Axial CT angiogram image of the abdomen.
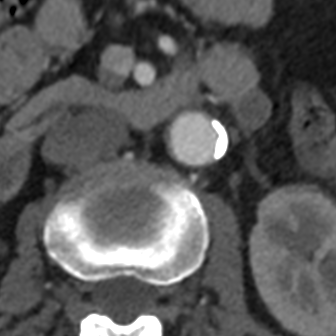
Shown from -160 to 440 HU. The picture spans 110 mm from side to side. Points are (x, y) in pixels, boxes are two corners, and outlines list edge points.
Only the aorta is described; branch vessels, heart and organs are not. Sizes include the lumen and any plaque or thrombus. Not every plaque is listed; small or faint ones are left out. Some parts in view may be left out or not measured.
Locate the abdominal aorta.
(166, 115)-(227, 168).
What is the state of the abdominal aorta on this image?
Not aneurysmal, dissected or narrowed.
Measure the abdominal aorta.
Measuring 21 by 17 mm.
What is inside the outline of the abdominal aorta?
Contrast-filled lumen: (192, 141). Calcified plaque: (222, 133), on the left side.